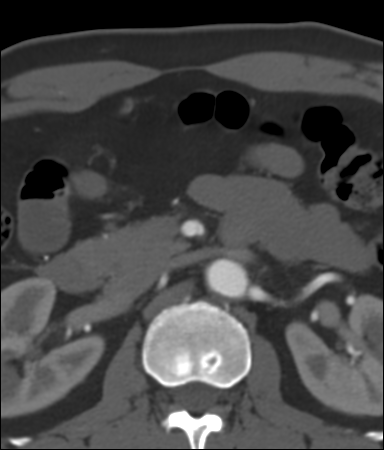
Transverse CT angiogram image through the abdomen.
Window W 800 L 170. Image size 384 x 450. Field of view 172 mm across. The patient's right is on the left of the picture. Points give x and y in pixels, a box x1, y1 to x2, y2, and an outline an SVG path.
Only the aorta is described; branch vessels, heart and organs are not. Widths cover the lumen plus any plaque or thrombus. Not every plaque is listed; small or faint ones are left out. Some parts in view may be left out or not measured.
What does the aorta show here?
[{"segment": "abdominal aorta", "location": "outline M219 260L237 264L245 275V291L234 299H219L207 282L210 266Z", "finding": "not aneurysmal, dissected or narrowed", "size": "short axis about 17 mm (oblique cut)"}]